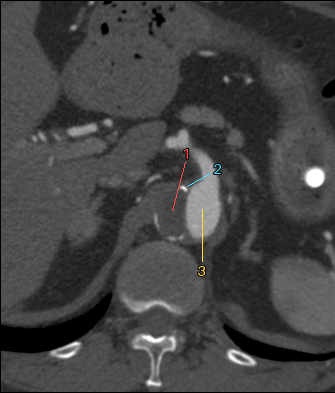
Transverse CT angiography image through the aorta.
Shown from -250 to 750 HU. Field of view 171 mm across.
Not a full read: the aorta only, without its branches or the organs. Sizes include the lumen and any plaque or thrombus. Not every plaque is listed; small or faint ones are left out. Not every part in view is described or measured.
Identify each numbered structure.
1. False lumen of the aorta.
2. Wall calcification in the aorta.
3. True lumen of the aorta.
Dissection of the aorta. Calcified plaque.